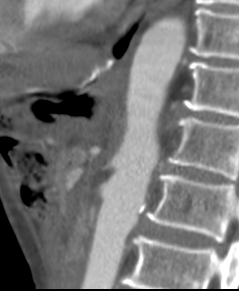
Sagittal CT angiography reformat of the abdominal aorta.
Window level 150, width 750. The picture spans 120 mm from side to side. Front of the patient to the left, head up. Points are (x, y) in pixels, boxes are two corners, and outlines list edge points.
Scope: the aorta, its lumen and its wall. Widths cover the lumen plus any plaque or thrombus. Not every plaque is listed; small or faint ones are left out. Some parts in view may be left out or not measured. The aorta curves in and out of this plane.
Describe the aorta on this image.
Aorta from the descending thoracic part to the abdominal part: outline (164, 19) (180, 21) (183, 46) (163, 89) (156, 114) (156, 162) (145, 187) (145, 210) (136, 213) (136, 220) (127, 233) (128, 241) (119, 266) (119, 286) (78, 288) (87, 253) (86, 239) (96, 231) (104, 188) (117, 171) (117, 153) (125, 141) (134, 57) (145, 34)
- finding: single lumen, without aneurysm or stenosis
- size: up to about 20 mm wide on this picture
- non-calcified wall material: outline (88, 236) (92, 236) (93, 240) (85, 275) (82, 277) (81, 266) (88, 253) (86, 239), near 100 HU
- calcified plaque: (141, 209)